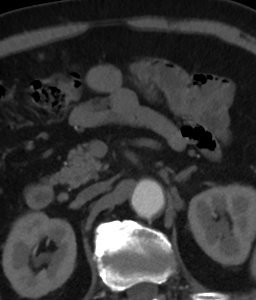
Transverse CT angiography image through the abdomen.
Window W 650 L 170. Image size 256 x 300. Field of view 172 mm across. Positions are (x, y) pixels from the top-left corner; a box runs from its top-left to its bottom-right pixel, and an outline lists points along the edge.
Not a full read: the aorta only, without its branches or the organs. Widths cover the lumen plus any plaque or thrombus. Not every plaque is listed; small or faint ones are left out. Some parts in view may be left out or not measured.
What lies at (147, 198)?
Lumen of the abdominal aorta.
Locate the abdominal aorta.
(133, 181)-(162, 215).
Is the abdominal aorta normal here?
Not aneurysmal, dissected or narrowed.
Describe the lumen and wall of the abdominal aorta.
Lumen: about 260 HU.
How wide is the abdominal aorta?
Measuring 23 by 20 mm.